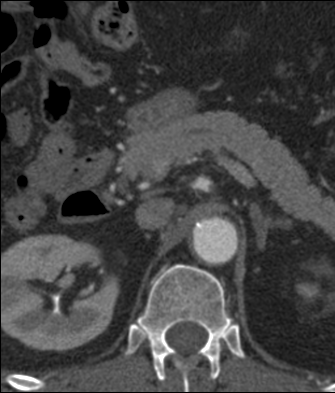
CT angiography of the aorta, axial slice.
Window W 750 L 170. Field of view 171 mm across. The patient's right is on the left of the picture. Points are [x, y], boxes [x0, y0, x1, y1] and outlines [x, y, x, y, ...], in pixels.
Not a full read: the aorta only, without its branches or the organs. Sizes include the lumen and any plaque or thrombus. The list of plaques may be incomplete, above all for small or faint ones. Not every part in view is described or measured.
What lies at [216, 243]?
Lumen of the aorta.
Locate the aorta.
Outline [214, 216, 219, 216, 233, 228, 236, 248, 227, 260, 219, 264, 206, 264, 199, 260, 191, 250, 190, 235, 198, 220, 210, 219].
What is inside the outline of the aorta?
Lumen: outline [204, 220, 209, 220, 216, 225, 222, 224, 224, 220, 235, 231, 236, 248, 227, 260, 207, 261, 195, 249, 194, 230, 198, 229, 202, 232], near 290 HU. Calcified plaque: [198, 225], on the right anterior side.
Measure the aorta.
25 x 24 mm.
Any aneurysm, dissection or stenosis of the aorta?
Not aneurysmal, dissected or narrowed.